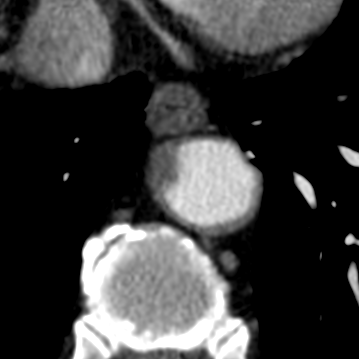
Axial CT angiogram image of the chest.
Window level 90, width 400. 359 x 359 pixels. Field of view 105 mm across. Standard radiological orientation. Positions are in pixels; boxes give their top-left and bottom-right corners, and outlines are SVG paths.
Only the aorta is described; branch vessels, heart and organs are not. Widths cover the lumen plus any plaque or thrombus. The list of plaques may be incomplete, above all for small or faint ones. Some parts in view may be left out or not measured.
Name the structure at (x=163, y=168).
Non-calcified plaque or thrombus in the descending aorta.
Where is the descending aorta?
x1=147 y1=136 x2=261 y2=234.
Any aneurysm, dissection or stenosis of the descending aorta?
Single lumen, without aneurysm or stenosis.
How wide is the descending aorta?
About 26 mm wide, cut at a slant.
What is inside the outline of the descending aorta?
Lumen: (x=213, y=184), about 220 HU. Non-calcified plaque or thrombus: outline M176 136L189 138L176 153V181L163 194L157 193L147 165L152 153Z, along the right anterior wall; outline M241 216L244 221L233 230L217 234L199 230L200 226L224 224Z, on the posterior side; (x=257, y=190), on the left side.